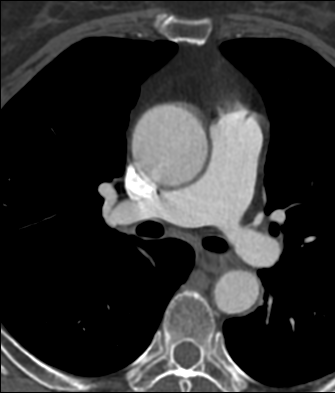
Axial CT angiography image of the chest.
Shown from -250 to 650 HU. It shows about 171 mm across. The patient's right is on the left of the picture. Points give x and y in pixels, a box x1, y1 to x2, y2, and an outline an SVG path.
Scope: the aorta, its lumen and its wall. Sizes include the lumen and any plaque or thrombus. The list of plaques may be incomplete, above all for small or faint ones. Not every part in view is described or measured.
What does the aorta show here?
Ascending aorta: x1=132 y1=105 x2=206 y2=185
- finding: mild dilatation
- size: 42 x 38 mm
Descending aorta: x1=215 y1=271 x2=258 y2=312
- finding: not aneurysmal, dissected or narrowed
- size: measuring 24 by 21 mm